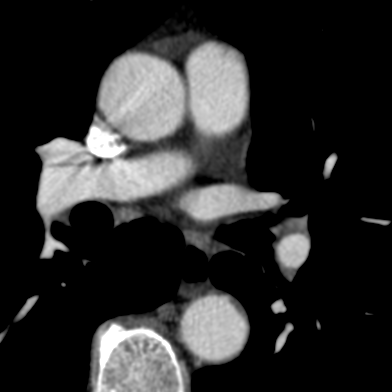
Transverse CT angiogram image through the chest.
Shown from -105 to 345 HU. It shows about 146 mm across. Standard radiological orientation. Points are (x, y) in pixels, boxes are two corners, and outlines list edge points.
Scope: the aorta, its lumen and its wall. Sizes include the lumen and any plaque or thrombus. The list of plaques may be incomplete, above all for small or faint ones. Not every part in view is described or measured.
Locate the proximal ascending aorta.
(101, 54)-(186, 139).
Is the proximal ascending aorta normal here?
Single lumen, without aneurysm or stenosis.
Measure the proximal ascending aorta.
About 32 mm across.
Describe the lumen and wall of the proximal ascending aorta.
Patent lumen: near 230 HU.
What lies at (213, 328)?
Patent lumen of the descending aorta.
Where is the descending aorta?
(178, 290)-(247, 359).
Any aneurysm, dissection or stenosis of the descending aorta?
Single lumen, without aneurysm or stenosis.
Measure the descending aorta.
About 26 mm across.
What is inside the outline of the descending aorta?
Patent lumen: about 230 HU. Non-calcified plaque or thrombus: outline (203, 290) (228, 292) (242, 304) (246, 314) (242, 316) (227, 296) (209, 294) (192, 302) (190, 300) (195, 293), along the anterior wall.